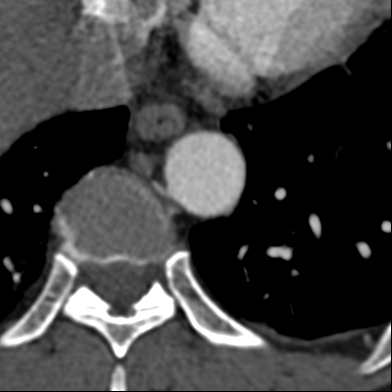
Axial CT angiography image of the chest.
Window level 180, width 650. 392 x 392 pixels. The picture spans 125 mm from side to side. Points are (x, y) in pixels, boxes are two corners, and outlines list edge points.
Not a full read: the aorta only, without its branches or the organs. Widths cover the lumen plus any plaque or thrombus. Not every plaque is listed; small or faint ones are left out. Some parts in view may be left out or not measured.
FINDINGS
Descending aorta (167, 134)-(242, 212): not aneurysmal, dissected or narrowed, measuring 26 by 24 mm.
Conclusion:
No aneurysm, dissection or stenosis here.